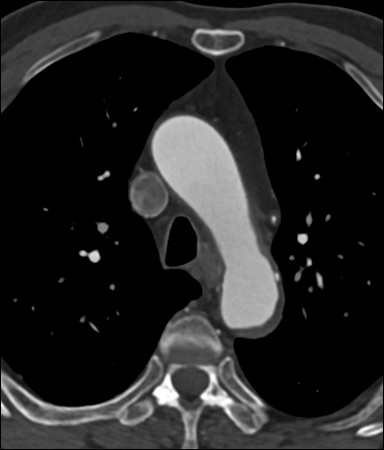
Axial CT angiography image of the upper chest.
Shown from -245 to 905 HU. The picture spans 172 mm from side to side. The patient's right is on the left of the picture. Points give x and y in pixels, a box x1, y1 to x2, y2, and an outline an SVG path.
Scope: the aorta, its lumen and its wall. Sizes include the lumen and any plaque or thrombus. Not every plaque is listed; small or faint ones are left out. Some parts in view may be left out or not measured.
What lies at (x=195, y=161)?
Lumen of the aortic arch.
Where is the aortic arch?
Outline M180 116L194 117L205 122L225 142L245 194L246 214L258 252L269 266L279 273L281 311L275 323L266 332L238 333L227 325L222 315V294L227 265L221 248L204 219L168 183L156 164L153 156L155 133L167 120Z.
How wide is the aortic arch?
Cut lengthwise, about 31 mm wide.
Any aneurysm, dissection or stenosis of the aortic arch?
Not aneurysmal, dissected or narrowed.
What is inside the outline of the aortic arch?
Lumen: about 550 HU. Non-calcified wall material: outline M278 300H281V311L275 323L266 332H237V329L243 327L263 324L272 315Z.